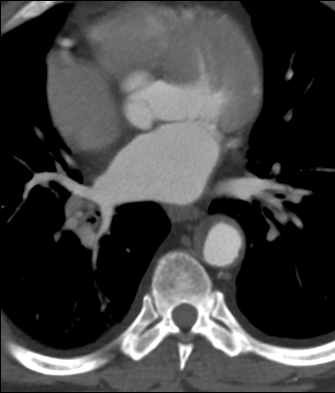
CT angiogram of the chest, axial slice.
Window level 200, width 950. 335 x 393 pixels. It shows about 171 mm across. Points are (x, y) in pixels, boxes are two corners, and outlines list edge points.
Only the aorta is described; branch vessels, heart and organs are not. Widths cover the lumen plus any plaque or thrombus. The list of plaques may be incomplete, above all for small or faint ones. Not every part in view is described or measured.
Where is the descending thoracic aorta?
(204, 225)-(244, 265).
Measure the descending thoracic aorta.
22 x 20 mm.
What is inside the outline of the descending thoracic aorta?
Patent lumen: near 420 HU. Non-calcified plaque or thrombus: (241, 250), along the left posterior wall.
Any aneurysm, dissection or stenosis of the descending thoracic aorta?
No aneurysm, dissection or stenosis.